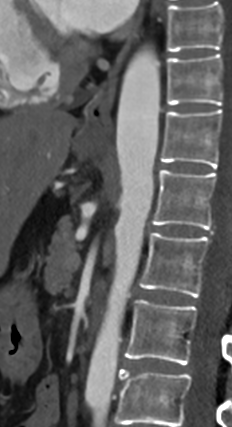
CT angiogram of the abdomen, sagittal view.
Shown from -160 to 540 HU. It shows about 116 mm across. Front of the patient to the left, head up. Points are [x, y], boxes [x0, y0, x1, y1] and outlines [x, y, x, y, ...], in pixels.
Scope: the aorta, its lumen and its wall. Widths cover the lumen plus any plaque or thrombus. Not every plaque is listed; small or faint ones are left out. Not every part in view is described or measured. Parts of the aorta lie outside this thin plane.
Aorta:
Aorta from the descending thoracic part to the abdominal part outline [145, 50, 150, 50, 157, 62, 159, 93, 156, 149, 151, 168, 152, 194, 141, 228, 137, 263, 118, 324, 119, 341, 109, 401, 106, 409, 93, 409, 86, 399, 87, 380, 117, 273, 115, 227, 121, 215, 119, 204, 123, 193, 117, 147, 119, 106, 129, 66]: single lumen, without aneurysm or stenosis, up to about 20 mm wide on this picture.
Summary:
No aneurysm, dissection or stenosis here.